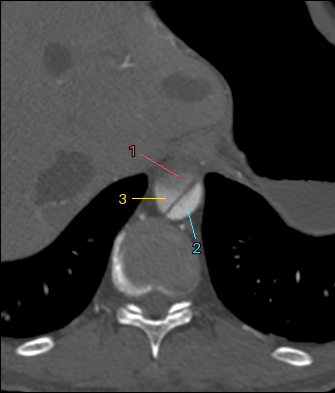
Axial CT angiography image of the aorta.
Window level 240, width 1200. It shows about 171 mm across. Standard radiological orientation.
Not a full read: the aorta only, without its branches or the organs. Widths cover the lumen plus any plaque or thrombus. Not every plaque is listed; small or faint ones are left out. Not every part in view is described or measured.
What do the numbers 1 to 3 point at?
1. Non-calcified wall material in the aorta.
2. True lumen of the aorta.
3. False lumen of the aorta.
Dissection of the aorta.